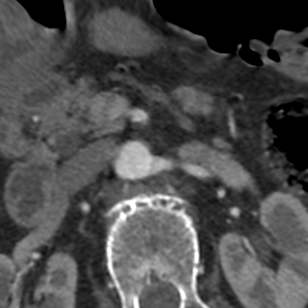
Axial CT angiography image of the abdomen.
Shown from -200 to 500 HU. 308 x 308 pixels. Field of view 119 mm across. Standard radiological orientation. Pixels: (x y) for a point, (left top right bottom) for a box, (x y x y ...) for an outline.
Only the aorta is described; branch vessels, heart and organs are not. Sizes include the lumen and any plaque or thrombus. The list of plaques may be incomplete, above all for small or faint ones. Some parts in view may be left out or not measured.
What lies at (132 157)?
Patent lumen of the abdominal aorta.
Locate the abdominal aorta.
(117 143 159 177).
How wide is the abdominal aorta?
Measuring 16 by 14 mm.
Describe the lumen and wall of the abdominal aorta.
Patent lumen: about 300 HU.
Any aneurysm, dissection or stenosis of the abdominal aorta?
Single lumen, without aneurysm or stenosis.